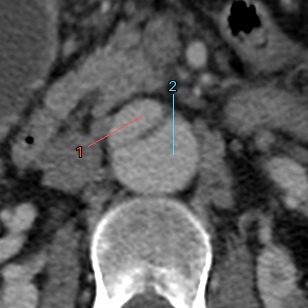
CT angiography of the abdomen, axial slice.
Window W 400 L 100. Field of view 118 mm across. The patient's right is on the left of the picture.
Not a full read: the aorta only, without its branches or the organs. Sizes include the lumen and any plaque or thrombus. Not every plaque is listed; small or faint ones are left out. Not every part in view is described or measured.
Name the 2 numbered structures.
1. True lumen of the abdominal aorta.
2. False lumen of the abdominal aorta.
Dissection of the abdominal aorta.